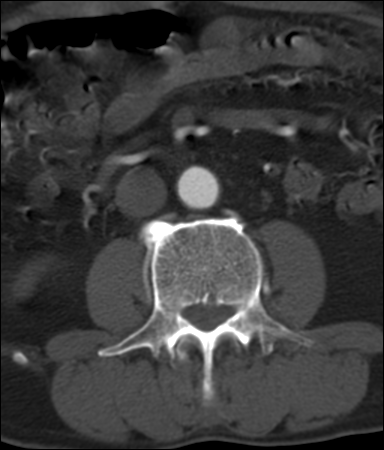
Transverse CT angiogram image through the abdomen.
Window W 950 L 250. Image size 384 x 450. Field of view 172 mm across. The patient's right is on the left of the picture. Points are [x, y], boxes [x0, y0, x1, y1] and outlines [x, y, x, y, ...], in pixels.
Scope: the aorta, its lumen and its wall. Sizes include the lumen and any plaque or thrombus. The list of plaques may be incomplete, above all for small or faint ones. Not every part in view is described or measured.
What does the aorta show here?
Abdominal aorta [179, 168, 216, 206]: single lumen, without aneurysm or stenosis, 19 x 17 mm. Contrast-filled lumen: near 450 HU.